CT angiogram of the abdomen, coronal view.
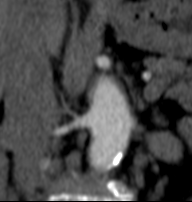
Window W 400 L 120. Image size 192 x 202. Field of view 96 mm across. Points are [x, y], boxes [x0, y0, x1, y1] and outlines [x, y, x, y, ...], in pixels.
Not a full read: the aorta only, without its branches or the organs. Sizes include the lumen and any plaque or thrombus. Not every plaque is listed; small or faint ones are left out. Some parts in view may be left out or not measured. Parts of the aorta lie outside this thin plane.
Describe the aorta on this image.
Abdominal aorta [89, 79, 132, 168]: no aneurysm, dissection or stenosis, greatest width here about 20 mm. Calcified plaque: [116, 160].